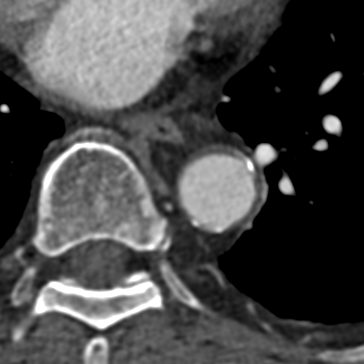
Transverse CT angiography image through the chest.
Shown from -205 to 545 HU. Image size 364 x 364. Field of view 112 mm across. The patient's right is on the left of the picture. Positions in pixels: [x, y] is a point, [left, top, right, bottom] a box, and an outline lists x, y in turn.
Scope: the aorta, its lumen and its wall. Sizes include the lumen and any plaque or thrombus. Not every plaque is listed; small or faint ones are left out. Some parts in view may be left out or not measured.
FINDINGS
Descending thoracic aorta [169, 139, 266, 237]: not aneurysmal, dissected or narrowed, about 30 mm across. Contrast-filled lumen: outline [211, 155, 244, 161, 255, 192, 249, 210, 242, 217, 224, 228, 219, 224, 213, 230, 193, 218, 180, 193, 184, 171, 198, 159], near 310 HU. Non-calcified wall material: [215, 147], around most of the circumference. Calcified plaque: [250, 166], on the left anterior side.
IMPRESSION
No aneurysm, dissection or stenosis here. Atherosclerosis, with calcified and non-calcified wall material.